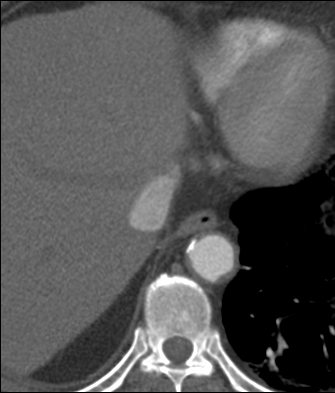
Transverse CT angiogram image through the chest.
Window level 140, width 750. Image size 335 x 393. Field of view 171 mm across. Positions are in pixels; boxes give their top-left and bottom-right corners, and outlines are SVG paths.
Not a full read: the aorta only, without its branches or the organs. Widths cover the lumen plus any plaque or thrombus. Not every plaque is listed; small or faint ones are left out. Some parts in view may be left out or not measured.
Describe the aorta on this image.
Descending aorta: outline M207 231L223 233L231 240L236 249V268L222 282H203L193 274L187 265L186 249L190 241L199 233Z
- finding: single lumen, without aneurysm or stenosis
- size: 28 x 26 mm
- lumen: outline M207 236L222 237L232 250V266L213 281L203 277L195 270L190 257L195 245Z
- non-calcified wall material: outline M187 256L192 261L194 270L207 279L206 282L201 281L190 270L187 265Z, on the right posterior side; (x=201, y=236), along the anterior wall; outline M233 247L237 254L236 268L224 281L215 283L214 281L220 275L233 266Z, on the left posterior side
- wall calcification: (x=191, y=246), on the right anterior side